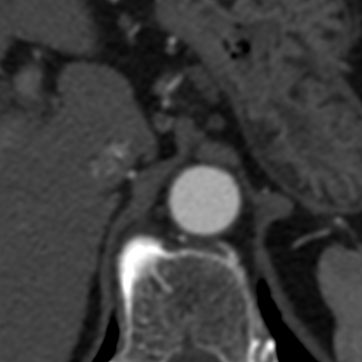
Transverse CT angiogram image through the aorta.
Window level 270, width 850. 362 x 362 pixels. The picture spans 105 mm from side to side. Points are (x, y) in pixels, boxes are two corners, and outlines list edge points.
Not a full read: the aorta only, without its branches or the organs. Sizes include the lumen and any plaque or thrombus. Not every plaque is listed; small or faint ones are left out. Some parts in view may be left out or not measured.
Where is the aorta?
(172, 168)-(238, 231).
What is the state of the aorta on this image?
Not aneurysmal, dissected or narrowed.
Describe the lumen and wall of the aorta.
Contrast-filled lumen: near 400 HU.
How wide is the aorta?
Measuring 20 by 19 mm.